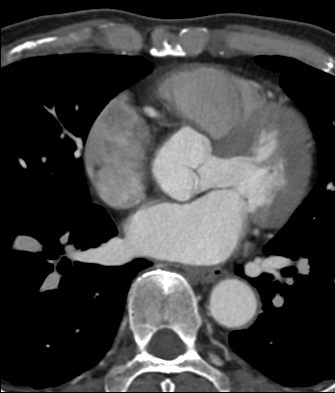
CT angiogram of the chest, axial slice.
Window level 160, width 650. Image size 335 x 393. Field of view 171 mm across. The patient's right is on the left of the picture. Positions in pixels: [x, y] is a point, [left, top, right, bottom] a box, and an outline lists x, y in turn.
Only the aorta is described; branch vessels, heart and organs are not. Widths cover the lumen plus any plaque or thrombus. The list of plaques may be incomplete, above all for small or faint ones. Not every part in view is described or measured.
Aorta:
Descending aorta outline [229, 279, 248, 284, 256, 292, 258, 310, 256, 316, 248, 324, 228, 326, 222, 324, 211, 313, 212, 291, 221, 282]: single lumen, without aneurysm or stenosis, 26 x 24 mm.
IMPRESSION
No aneurysm, dissection or stenosis here.